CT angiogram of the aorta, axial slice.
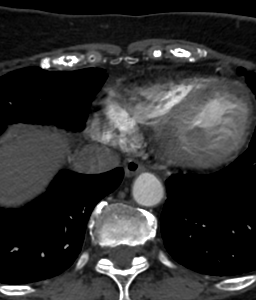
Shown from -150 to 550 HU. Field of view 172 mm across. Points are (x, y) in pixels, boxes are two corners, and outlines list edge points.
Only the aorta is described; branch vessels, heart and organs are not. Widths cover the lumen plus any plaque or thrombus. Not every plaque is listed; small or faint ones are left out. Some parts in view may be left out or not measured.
Findings:
Aorta (133, 173)-(162, 205): single lumen, without aneurysm or stenosis, 22 x 20 mm. Patent lumen: about 310 HU.
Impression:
No aneurysm, dissection or stenosis here.